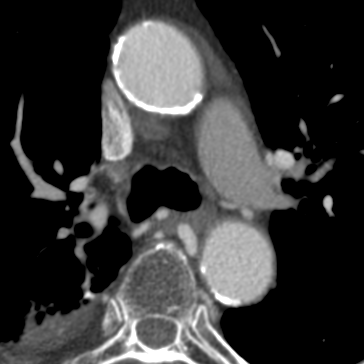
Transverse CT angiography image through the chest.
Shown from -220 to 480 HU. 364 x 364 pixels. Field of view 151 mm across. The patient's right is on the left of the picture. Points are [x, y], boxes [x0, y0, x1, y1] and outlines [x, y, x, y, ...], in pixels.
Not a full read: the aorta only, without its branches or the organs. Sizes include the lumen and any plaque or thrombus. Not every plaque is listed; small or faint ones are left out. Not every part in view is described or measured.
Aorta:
Ascending aorta [111, 20, 204, 115]: borderline in width, below aneurysm size; no dissection or stenosis, about 39 mm across. Patent lumen: [160, 64], near 290 HU. Wall calcification: [116, 54], along the right wall.
Descending aorta [200, 223, 270, 306]: not aneurysmal, dissected or narrowed, short axis about 29 mm (oblique cut). Patent lumen: near 280 HU. Wall calcification: [203, 269], along the right wall; [226, 300], on the posterior side.
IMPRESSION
Borderline calibre of the ascending aorta. Atherosclerosis, with aortic wall calcification.